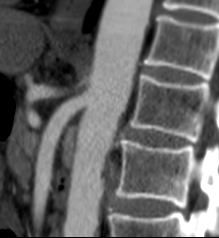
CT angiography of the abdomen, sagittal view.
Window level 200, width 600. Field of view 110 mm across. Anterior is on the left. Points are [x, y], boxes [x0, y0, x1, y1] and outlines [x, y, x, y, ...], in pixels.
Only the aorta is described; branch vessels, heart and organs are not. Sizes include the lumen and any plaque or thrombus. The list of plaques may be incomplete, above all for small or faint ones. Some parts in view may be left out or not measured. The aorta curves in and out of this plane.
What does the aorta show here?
Aorta from the descending thoracic part to the abdominal part outline [108, 0, 152, 3, 125, 109, 114, 133, 113, 176, 98, 234, 64, 236, 72, 149]: single lumen, without aneurysm or stenosis, greatest width here about 22 mm. Non-calcified wall material: outline [108, 154, 110, 155, 108, 163, 110, 167, 105, 177, 109, 178, 110, 182, 103, 201, 105, 206, 100, 209, 99, 204, 105, 190, 103, 184, 105, 178, 101, 174, 104, 161, 107, 159, 105, 156].